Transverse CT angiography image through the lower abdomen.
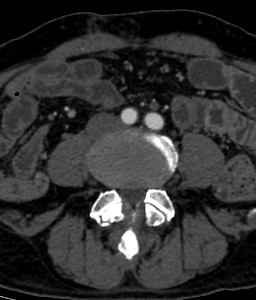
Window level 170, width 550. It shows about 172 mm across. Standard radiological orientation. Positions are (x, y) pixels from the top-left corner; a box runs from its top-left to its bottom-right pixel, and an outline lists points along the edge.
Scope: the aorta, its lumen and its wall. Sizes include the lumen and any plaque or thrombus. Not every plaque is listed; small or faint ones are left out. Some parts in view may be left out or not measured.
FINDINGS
Right iliac artery (122, 109)-(135, 122): not aneurysmal, dissected or narrowed, 10 x 9 mm.
Left iliac artery (150, 120): no dissection or stenosis seen.
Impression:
No aneurysm, dissection or stenosis here.